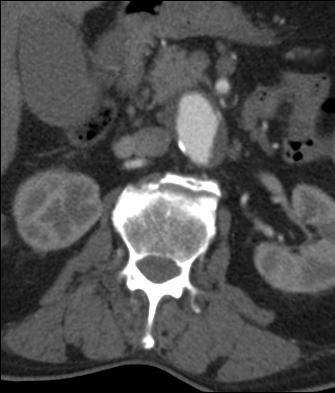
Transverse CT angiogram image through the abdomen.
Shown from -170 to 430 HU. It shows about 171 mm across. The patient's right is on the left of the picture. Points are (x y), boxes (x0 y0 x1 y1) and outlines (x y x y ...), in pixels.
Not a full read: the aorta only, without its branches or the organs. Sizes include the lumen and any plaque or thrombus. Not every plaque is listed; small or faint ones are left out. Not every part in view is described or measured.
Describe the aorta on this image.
Abdominal aorta: outline (185 93 198 93 205 97 222 117 226 147 222 155 210 163 194 160 174 143 169 133 170 108 173 102)
- finding: aneurysm
- size: short axis about 27 mm (oblique cut)
- lumen: outline (194 94 203 98 209 105 216 122 207 151 209 154 205 161 194 160 186 152 186 147 179 140 177 129 181 109 179 104 183 97)
- non-calcified wall material: outline (179 96 181 100 178 104 180 109 176 127 178 138 174 140 169 133 169 114 173 102), on the right side; outline (211 105 219 111 222 117 226 147 218 159 208 163 207 157 210 154 209 150 217 124), along the left posterior wall
- calcified plaque: (181 146), along the right posterior wall